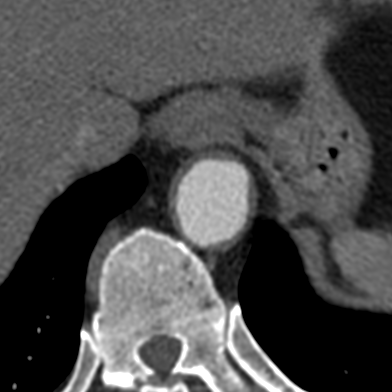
CT angiography of the aorta, axial slice.
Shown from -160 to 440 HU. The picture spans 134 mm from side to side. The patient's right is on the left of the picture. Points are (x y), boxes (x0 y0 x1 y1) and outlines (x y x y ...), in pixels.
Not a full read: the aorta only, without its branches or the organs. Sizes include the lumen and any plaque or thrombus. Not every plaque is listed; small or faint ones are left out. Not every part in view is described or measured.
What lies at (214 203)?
Patent lumen of the aorta.
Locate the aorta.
Outline (202 161 234 163 245 172 253 186 253 207 247 223 223 245 195 243 181 229 171 203 173 189).
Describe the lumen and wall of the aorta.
Patent lumen: near 270 HU.
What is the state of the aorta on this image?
Not aneurysmal, dissected or narrowed.
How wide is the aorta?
30 x 27 mm.